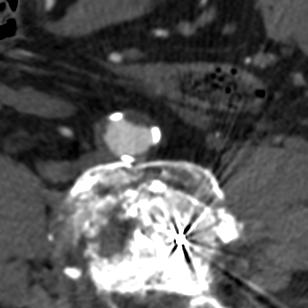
Transverse CT angiogram image through the abdomen.
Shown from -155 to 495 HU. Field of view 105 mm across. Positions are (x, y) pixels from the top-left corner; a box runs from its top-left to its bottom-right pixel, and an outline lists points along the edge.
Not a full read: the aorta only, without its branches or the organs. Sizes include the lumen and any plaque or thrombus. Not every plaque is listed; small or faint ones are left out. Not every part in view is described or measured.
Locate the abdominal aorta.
(98, 112)-(160, 162).
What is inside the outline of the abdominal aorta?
Contrast-filled lumen: outline (111, 120) (150, 128) (152, 144) (133, 155) (117, 155) (105, 137), taking 50% of the vessel's area. Non-calcified plaque or thrombus: outline (104, 118) (109, 124) (103, 137) (115, 154) (114, 158) (106, 156) (98, 144) (98, 128), on the right side; outline (128, 112) (141, 112) (149, 116) (154, 125) (134, 125) (127, 121), on the left anterior side; (149, 151), on the left posterior side. Wall calcification: (117, 116), along the right anterior wall; (126, 158), along the posterior wall; (156, 134), along the left wall.
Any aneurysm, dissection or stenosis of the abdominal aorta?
Thickened wall, lumen only mildly narrowed.
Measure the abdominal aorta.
22 x 17 mm.